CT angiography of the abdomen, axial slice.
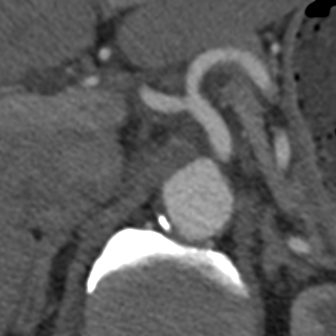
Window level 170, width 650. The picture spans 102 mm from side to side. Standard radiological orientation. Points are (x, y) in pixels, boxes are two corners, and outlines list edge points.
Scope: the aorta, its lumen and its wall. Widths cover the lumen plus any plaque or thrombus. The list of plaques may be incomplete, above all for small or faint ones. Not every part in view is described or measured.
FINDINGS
Abdominal aorta (159, 164)-(231, 236): no aneurysm, dissection or stenosis, diameter about 22 mm. Non-calcified plaque or thrombus: (176, 229), on the right posterior side. Calcified plaque: (163, 222), along the right posterior wall.
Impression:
No aneurysm, dissection or stenosis here. Atherosclerosis, with calcified plaque and non-calcified plaque or thrombus.